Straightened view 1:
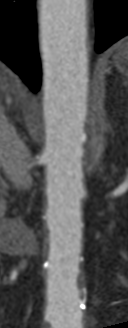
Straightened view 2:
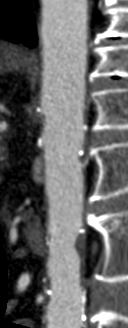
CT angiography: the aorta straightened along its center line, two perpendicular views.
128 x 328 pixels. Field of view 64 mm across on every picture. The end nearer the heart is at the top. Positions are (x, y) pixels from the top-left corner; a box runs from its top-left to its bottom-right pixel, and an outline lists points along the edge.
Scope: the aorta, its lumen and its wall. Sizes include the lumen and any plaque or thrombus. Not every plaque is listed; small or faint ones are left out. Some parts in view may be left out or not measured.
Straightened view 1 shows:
Aorta from the descending thoracic part to the abdominal part outline (38, 0) (89, 0) (85, 6) (91, 17) (86, 49) (89, 103) (81, 144) (86, 153) (81, 211) (87, 327) (41, 324) (45, 279) (44, 164) (40, 158) (46, 142) (41, 128) (45, 126) (45, 71): no aneurysm, dissection or stenosis, up to about 24 mm wide on this picture. Non-calcified plaque or thrombus: outline (43, 223) (49, 230) (48, 258) (45, 261) (43, 260); outline (79, 262) (83, 264) (83, 274) (86, 280) (86, 286) (79, 289) (76, 282); (88, 25). Wall calcification: (46, 264); (82, 306).
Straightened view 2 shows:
Aorta from the descending thoracic part to the abdominal part outline (40, 0) (91, 0) (86, 4) (92, 8) (83, 76) (87, 125) (81, 145) (87, 327) (40, 326) (47, 202) (45, 148) (39, 145) (45, 122) (36, 109) (41, 105) (43, 84): single lumen, without aneurysm or stenosis, up to about 24 mm wide on this picture. Non-calcified plaque or thrombus: (46, 285); (79, 243). Wall calcification: (49, 292); (81, 230); (83, 317).
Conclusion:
No aneurysm, dissection or stenosis here. Atherosclerosis, with calcified and non-calcified wall material.